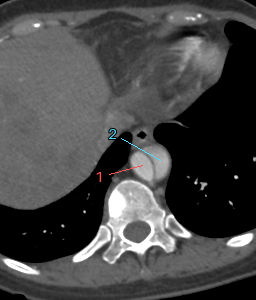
Axial CT angiography image of the aorta.
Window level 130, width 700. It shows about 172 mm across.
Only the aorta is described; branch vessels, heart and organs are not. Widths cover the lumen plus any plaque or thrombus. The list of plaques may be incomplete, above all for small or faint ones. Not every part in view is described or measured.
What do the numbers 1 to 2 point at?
1. True lumen of the aorta.
2. False lumen of the aorta.
Dissection of the aorta.